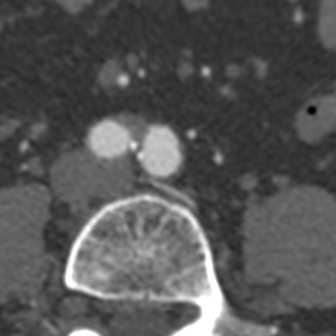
CT angiogram of the lower abdomen, axial slice.
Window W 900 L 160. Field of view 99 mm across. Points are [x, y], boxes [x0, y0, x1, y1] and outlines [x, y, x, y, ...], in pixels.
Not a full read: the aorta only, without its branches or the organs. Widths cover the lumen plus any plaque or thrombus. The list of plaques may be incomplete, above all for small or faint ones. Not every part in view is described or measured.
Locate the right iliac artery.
[114, 137].
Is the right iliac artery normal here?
No dissection or stenosis seen.
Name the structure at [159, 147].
Patent lumen of the left iliac artery.
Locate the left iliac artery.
[157, 149].
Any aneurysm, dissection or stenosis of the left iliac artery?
No dissection or stenosis seen.